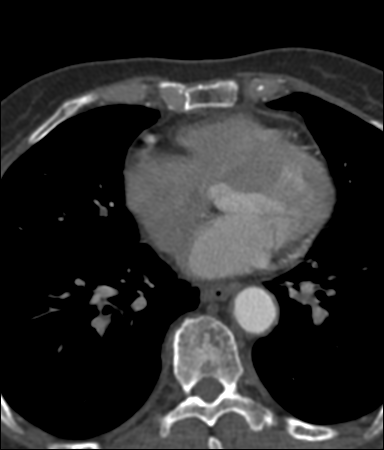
CT angiography of the chest, axial slice.
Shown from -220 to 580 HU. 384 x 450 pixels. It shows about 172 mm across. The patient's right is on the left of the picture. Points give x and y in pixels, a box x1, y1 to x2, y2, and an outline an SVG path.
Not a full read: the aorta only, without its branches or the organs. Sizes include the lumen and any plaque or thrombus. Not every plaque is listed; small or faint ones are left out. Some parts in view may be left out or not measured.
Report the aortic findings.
Descending aorta: outline M249 287L261 288L268 293L275 306V318L263 332H248L234 315V299L240 291Z
- finding: single lumen, without aneurysm or stenosis
- size: about 20 mm across